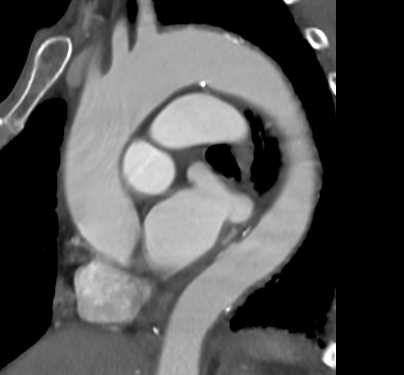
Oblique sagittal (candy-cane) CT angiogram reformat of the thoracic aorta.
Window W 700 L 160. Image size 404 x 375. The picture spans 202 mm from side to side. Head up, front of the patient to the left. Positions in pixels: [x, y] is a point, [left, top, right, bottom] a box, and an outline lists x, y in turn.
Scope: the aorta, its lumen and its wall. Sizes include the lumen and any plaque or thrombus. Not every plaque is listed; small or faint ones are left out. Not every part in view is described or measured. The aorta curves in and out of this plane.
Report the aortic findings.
Aorta from the ascending part to the diaphragm [65, 26, 320, 374]: no aneurysm, dissection or stenosis, only partly in this plane. Non-calcified wall material: outline [201, 343, 206, 344, 204, 362, 198, 361]; outline [262, 108, 275, 116, 277, 122, 289, 135, 291, 141, 288, 144, 293, 158, 288, 181, 269, 212, 266, 211, 268, 201, 274, 194, 274, 186, 278, 184, 278, 166, 283, 158, 276, 149, 278, 139, 271, 137, 264, 130, 261, 121, 261, 116, 264, 114, 261, 112]; outline [303, 131, 312, 139, 312, 144, 315, 146, 312, 156, 318, 162, 320, 172, 315, 207, 310, 216, 308, 214, 313, 191, 313, 164, 308, 159, 307, 145, 302, 141]. Wall calcification: [202, 84].